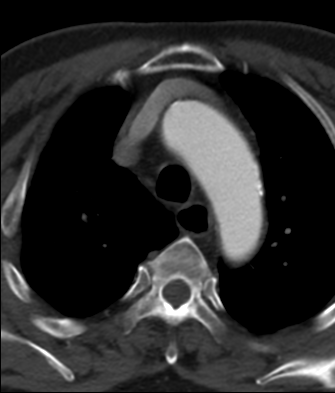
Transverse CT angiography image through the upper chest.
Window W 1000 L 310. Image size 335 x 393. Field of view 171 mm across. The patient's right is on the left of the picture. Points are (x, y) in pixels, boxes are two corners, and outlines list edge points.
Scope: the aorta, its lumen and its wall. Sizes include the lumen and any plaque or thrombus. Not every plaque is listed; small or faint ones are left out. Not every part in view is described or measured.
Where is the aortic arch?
Outline (174, 101) (198, 101) (211, 106) (222, 114) (240, 132) (256, 161) (261, 183) (261, 231) (256, 245) (240, 260) (234, 260) (224, 253) (219, 223) (206, 192) (181, 157) (171, 150) (162, 139) (162, 120) (166, 110).
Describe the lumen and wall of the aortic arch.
Patent lumen: near 510 HU.
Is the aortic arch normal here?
Partly aneurysmal.
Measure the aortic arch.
Cut lengthwise, about 32 mm wide.